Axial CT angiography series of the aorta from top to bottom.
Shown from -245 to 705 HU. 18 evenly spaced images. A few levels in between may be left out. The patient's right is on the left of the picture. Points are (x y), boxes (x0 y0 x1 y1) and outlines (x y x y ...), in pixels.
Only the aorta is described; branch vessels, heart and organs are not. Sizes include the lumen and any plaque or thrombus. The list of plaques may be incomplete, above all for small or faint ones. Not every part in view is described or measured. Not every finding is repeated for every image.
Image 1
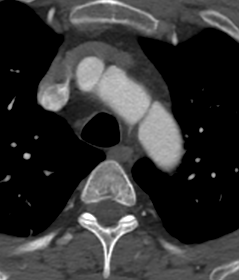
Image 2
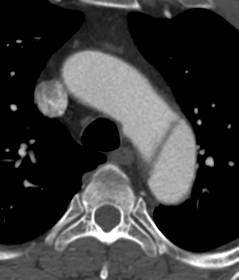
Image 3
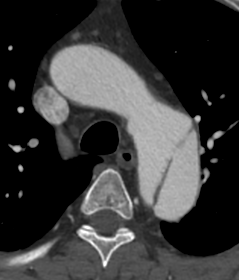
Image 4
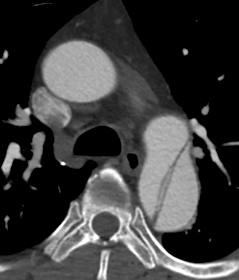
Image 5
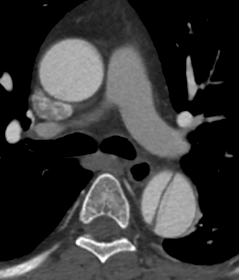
Image 3. Aortic arch outline (78 44 90 44 116 55 144 81 147 91 158 102 191 119 197 136 198 191 194 204 177 219 155 215 154 209 142 197 138 184 137 149 126 128 126 119 113 110 71 100 54 85 50 76 52 60 66 47): partly dissected. True lumen: (97 81). False lumen: (178 192), about 390 HU.
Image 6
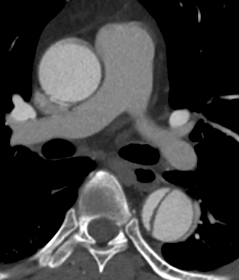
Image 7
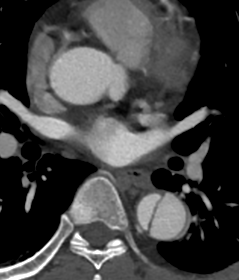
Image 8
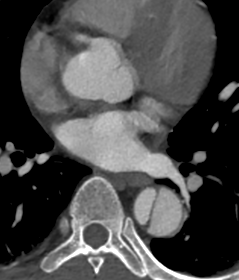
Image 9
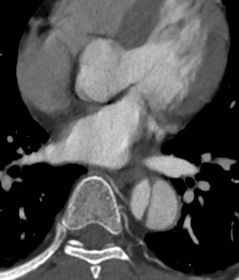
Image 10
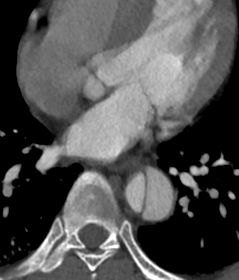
Image 7. Descending aorta outline (151 193 159 195 171 193 183 205 186 214 185 225 177 236 169 239 156 238 151 236 138 222 137 205 145 196): dissection, with two lumens. True lumen: (146 209), along the right wall. False lumen: (171 218), on the left side, near 380 HU.
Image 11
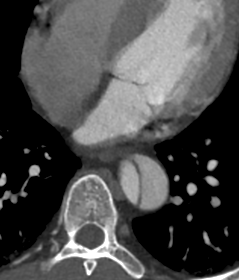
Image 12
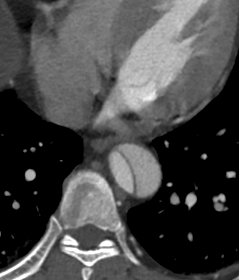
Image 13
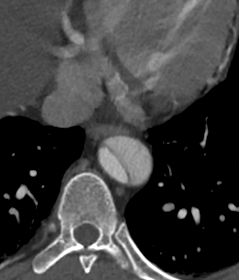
Image 11. Descending aorta outline (136 155 142 155 153 160 162 169 166 178 165 199 158 206 151 209 143 209 139 204 129 201 120 184 120 166 122 161 131 160): dissection. True lumen: (130 183), on the right side. False lumen: (154 187), along the left wall, about 320 HU.
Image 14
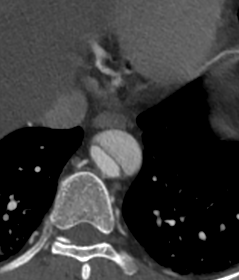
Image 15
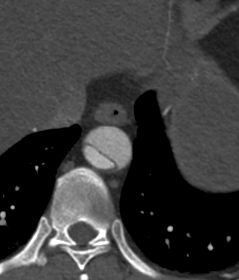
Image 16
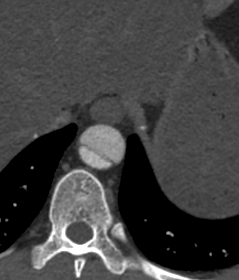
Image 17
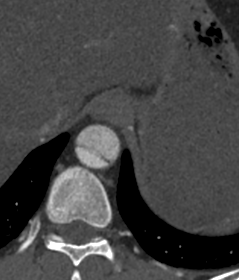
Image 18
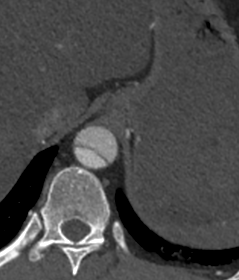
Image 15. Descending aorta outline (100 126 118 128 125 134 130 143 130 157 122 168 117 171 102 171 92 165 85 157 85 139): dissected, with a true and a false lumen. True lumen: (97 159), along the right posterior wall. False lumen: (112 142), on the left anterior side, near 320 HU. Non-calcified plaque or thrombus: (114 169), on the posterior side.
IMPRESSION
Dissection of the aortic arch and descending aorta, seen from images 1 to 18, widest on image 5.